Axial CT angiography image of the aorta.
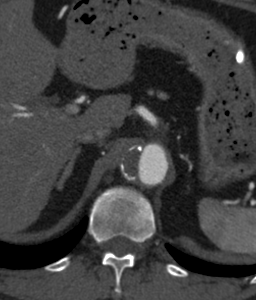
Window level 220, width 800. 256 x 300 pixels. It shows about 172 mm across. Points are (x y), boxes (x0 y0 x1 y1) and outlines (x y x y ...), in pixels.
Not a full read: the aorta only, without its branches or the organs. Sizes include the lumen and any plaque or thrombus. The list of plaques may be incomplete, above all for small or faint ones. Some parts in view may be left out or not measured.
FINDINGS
Aorta (121 144 167 184): dissected, with a true and a false lumen, 32 x 27 mm. True lumen: outline (150 144 155 144 163 150 167 162 167 168 163 178 154 184 143 182 139 176 141 152), on the left side. False lumen: outline (128 150 141 154 138 161 137 177 129 171 125 171 127 166 123 161 125 159 124 155), on the right side, near 20 HU. Wall calcification: (139 148), along the right anterior wall.
Impression:
Dissection of the aorta. Aortic wall calcification.